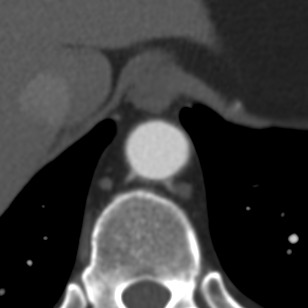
CT angiogram of the aorta, axial slice.
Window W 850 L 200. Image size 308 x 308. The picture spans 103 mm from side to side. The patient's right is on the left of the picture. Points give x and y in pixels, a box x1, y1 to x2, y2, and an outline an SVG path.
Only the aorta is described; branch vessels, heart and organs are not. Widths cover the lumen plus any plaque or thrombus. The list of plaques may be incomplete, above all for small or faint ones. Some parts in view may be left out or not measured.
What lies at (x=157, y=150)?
Patent lumen of the aorta.
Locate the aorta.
Outline M147 121H163L177 127L188 142L186 162L168 178H145L131 170L127 139Z.
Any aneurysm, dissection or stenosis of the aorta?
Normal.
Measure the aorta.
Measuring 21 by 19 mm.
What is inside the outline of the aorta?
Patent lumen: about 430 HU.